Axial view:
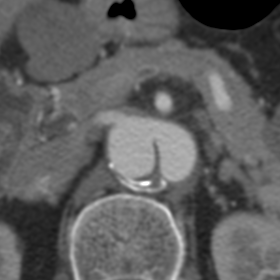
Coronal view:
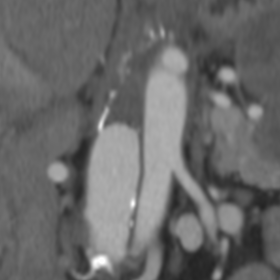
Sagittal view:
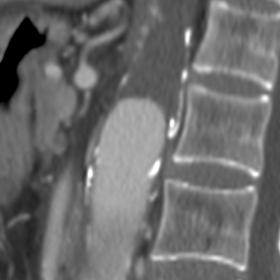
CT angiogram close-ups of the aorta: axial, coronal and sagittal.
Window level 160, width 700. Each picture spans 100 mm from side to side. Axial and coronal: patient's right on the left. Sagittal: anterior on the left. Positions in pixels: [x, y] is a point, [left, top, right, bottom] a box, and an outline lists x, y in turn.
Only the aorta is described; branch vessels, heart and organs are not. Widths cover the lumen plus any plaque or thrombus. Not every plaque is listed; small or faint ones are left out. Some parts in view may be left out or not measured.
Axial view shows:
Abdominal aorta [108, 116, 196, 188]: dissection, with two lumens, 33 x 26 mm. True lumen: outline [161, 120, 184, 129, 194, 143, 196, 161, 182, 180, 167, 180, 161, 174], on the left side. False lumen: outline [127, 116, 151, 117, 158, 121, 158, 141, 152, 144, 152, 171, 132, 180, 113, 169, 114, 159, 108, 154, 108, 135], on the right side, about 260 HU. Non-calcified wall material: [154, 177], on the posterior side, near 80 HU.
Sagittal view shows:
Abdominal aorta outline [152, 0, 196, 5, 182, 118, 154, 162, 158, 173, 150, 188, 156, 192, 143, 214, 146, 230, 135, 236, 128, 279, 73, 279, 83, 266, 82, 243, 91, 223, 87, 154, 115, 108, 115, 86, 134, 52, 132, 29, 145, 17, 140, 8]: part of a dissection that this cut does not show well, up to about 23 mm wide on this picture. True lumen: [121, 273]. False lumen: [123, 254]; [131, 137]. Non-calcified wall material: [155, 64]. Wall calcification: [90, 173]; [172, 123]; [187, 35].
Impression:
Dissection of the abdominal aorta. Calcified plaque.